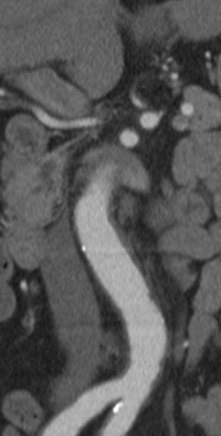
CT angiography of the abdomen, coronal view.
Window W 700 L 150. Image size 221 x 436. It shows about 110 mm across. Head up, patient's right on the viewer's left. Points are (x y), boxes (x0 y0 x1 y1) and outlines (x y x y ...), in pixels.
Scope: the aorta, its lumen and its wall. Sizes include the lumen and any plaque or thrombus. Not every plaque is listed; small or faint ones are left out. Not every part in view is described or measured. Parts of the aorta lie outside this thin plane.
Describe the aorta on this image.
Abdominal aorta outline (98 172 104 172 110 188 108 222 139 271 148 297 164 321 166 343 146 397 80 397 96 386 121 378 131 362 125 318 94 272 82 249 85 246 75 224 78 201 86 194): not aneurysmal, dissected or narrowed, greatest width here about 19 mm.